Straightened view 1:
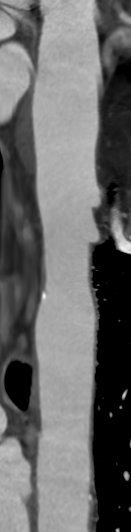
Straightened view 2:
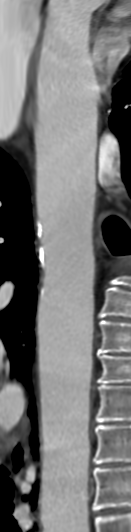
CT angiography: the aorta straightened along its center line, two perpendicular views.
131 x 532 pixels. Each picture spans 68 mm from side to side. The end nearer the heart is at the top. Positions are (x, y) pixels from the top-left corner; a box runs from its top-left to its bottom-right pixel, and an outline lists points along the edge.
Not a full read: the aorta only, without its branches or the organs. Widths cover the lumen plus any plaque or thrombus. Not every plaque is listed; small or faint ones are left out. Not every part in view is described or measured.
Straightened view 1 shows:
Aorta from the ascending part to the descending thoracic part: outline (40, 0) (94, 0) (99, 15) (95, 32) (101, 84) (94, 161) (101, 193) (91, 210) (94, 224) (87, 275) (95, 313) (88, 440) (93, 496) (88, 531) (38, 531) (37, 525) (36, 469) (42, 419) (35, 320) (46, 274) (32, 126) (32, 95) (44, 21)
- finding: single lumen, without aneurysm or stenosis
- size: up to about 34 mm wide on this picture
- wall calcification: (44, 296)
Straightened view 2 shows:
Aorta from the ascending part to the descending thoracic part: outline (49, 0) (81, 0) (91, 18) (89, 49) (98, 67) (94, 71) (103, 85) (97, 104) (91, 229) (94, 308) (88, 531) (43, 531) (40, 520) (44, 498) (37, 314) (44, 273) (36, 225) (34, 122) (36, 61)
- finding: no aneurysm, dissection or stenosis
- size: up to about 34 mm wide on this picture
- wall calcification: (40, 230); (41, 256)
Impression:
No aneurysm, dissection or stenosis here. Atherosclerosis, with aortic wall calcification.